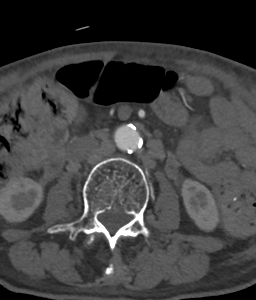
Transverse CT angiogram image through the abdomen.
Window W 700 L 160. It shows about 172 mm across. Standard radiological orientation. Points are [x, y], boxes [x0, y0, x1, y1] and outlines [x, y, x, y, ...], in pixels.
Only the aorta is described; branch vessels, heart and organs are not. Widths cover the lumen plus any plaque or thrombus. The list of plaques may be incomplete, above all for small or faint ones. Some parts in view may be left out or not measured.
Aorta:
Abdominal aorta outline [123, 126, 130, 127, 143, 140, 142, 146, 137, 151, 127, 152, 117, 144, 115, 135, 117, 130]: not aneurysmal, dissected or narrowed, about 15 mm wide, cut at a slant. Wall calcification: [130, 151], along the posterior wall; [140, 145], on the left posterior side.
Conclusion:
No aneurysm, dissection or stenosis here. Atherosclerosis, with calcified plaque.